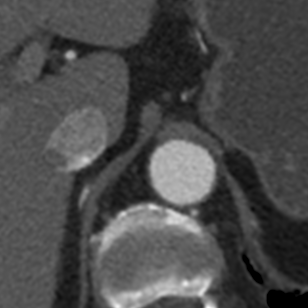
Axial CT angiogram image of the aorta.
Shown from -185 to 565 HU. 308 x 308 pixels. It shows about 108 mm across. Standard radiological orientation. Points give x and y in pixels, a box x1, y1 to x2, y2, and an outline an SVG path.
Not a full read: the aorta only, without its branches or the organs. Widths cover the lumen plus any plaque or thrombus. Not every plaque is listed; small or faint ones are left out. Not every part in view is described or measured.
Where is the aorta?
x1=151 y1=140 x2=213 y2=203.
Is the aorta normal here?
Not aneurysmal, dissected or narrowed.
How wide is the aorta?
Measuring 23 by 22 mm.
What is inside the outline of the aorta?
Patent lumen: about 330 HU.